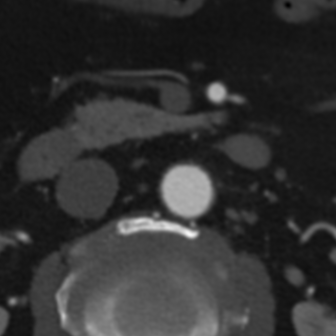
Axial CT angiogram image of the abdomen.
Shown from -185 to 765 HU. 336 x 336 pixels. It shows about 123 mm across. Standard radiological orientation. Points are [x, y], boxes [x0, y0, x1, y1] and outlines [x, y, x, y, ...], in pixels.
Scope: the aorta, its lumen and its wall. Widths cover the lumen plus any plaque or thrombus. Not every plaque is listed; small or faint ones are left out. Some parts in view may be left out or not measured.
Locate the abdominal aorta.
Outline [176, 164, 197, 164, 212, 181, 212, 202, 195, 219, 171, 213, 162, 200, 160, 183, 164, 174].
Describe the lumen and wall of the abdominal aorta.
Patent lumen: about 450 HU.
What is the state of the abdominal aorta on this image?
Single lumen, without aneurysm or stenosis.
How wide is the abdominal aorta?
Diameter about 20 mm.